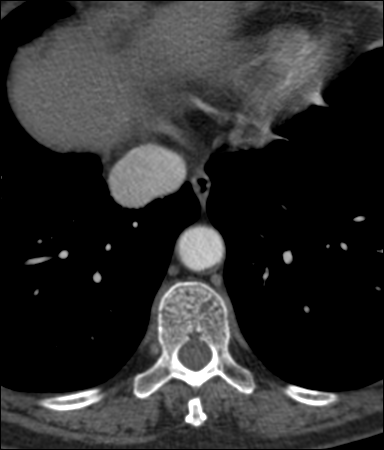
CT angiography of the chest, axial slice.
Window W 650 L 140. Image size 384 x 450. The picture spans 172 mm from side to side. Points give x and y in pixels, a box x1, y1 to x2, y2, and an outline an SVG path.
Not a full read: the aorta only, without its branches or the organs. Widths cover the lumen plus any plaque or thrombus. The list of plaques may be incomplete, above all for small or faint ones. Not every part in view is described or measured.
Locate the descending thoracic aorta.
x1=180 y1=228 x2=222 y2=269.
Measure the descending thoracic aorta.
Diameter about 19 mm.
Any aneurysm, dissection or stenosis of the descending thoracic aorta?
No aneurysm, dissection or stenosis.
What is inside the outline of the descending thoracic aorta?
Lumen: near 300 HU.